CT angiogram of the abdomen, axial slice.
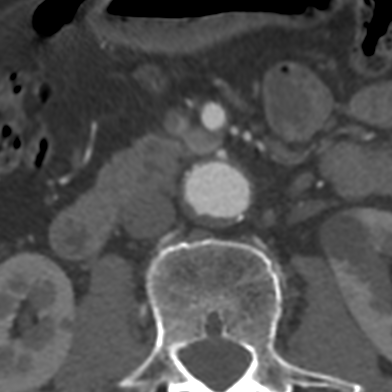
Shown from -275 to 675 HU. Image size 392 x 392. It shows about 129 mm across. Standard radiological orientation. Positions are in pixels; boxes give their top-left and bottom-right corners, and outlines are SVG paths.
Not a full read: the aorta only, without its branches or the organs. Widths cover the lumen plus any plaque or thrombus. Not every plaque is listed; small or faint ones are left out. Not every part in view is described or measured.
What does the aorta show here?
Abdominal aorta outline M200 162H226L246 178L248 203L240 220L201 224L186 209V174Z: single lumen, without aneurysm or stenosis, 22 x 21 mm. Contrast-filled lumen: near 360 HU. Non-calcified plaque or thrombus: (x=205, y=220), on the posterior side.